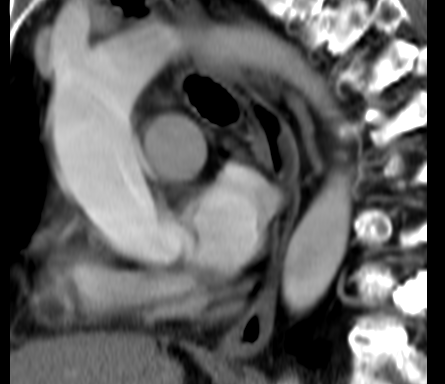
Oblique sagittal (candy-cane) CT angiogram reformat of the thoracic aorta.
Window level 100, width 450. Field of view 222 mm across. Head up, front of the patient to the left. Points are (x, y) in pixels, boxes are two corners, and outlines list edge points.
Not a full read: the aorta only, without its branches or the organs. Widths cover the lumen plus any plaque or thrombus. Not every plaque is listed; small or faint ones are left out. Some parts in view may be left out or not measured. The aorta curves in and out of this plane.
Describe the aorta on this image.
Aorta from the ascending part to the arch (48, 24)-(181, 185): mild dilatation, greatest width here about 40 mm.
Aortic arch outline (223, 29) (229, 34) (256, 34) (280, 46) (292, 69) (298, 59) (302, 67) (298, 74) (303, 73) (306, 82) (298, 82) (296, 65) (293, 79) (293, 71) (283, 61) (279, 65) (277, 60) (275, 66) (269, 58) (259, 61) (242, 59) (234, 52) (213, 54) (209, 39): no dissection or stenosis seen; the true width is hard to judge on this cut, only partly in this plane.
Descending aorta (284, 180)-(348, 307): no aneurysm, dissection or stenosis, up to about 26 mm wide on this picture.